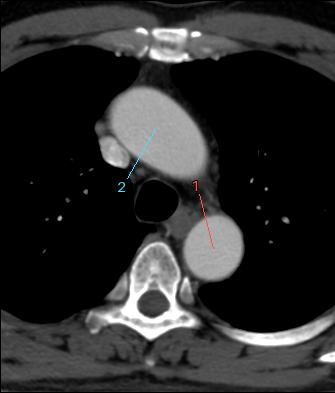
Transverse CT angiography image through the chest.
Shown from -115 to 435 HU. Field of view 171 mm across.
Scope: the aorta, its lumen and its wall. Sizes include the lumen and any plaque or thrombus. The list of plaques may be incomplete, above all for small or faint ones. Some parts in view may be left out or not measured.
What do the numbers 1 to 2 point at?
1. Contrast-filled lumen of the descending aorta.
2. Contrast-filled lumen of the ascending aorta.
Mild dilatation of the descending aorta.